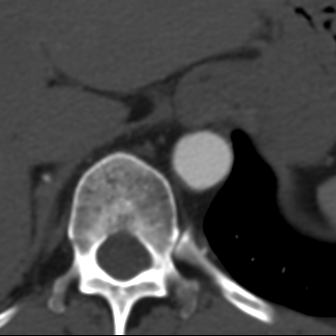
Transverse CT angiography image through the aorta.
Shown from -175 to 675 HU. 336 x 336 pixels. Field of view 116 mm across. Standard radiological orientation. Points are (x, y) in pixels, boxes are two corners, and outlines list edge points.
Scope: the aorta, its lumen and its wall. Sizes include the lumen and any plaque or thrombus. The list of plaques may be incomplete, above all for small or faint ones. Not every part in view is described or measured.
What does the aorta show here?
[{"segment": "aorta", "location": "(173, 132)-(230, 188)", "finding": "single lumen, without aneurysm or stenosis", "size": "measuring 20 by 19 mm"}]